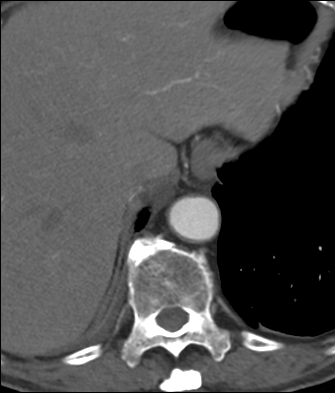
Axial CT angiogram image of the aorta.
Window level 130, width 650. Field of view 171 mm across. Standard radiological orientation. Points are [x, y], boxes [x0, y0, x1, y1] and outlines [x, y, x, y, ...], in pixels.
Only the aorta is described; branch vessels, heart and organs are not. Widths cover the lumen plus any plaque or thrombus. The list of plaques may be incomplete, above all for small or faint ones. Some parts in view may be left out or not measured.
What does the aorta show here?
Aorta outline [186, 194, 208, 195, 215, 200, 220, 213, 220, 226, 218, 232, 209, 240, 181, 240, 170, 231, 166, 221, 168, 208, 177, 198]: no aneurysm, dissection or stenosis, 29 x 24 mm. Patent lumen: outline [196, 197, 208, 199, 218, 212, 218, 225, 215, 232, 202, 240, 182, 236, 169, 220, 170, 211, 179, 200], near 280 HU.